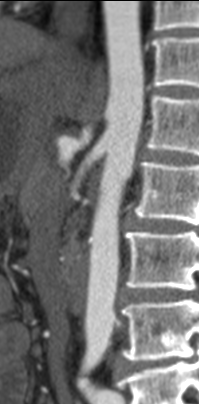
Sagittal CT angiogram reformat of the abdominal aorta.
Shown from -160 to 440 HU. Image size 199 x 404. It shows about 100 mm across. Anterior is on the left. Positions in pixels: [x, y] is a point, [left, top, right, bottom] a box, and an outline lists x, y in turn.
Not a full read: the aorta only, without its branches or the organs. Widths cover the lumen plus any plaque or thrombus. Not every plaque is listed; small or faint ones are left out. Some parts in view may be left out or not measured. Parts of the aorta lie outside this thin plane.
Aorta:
Aorta from the diaphragm to the abdominal part outline [103, 1, 138, 1, 144, 94, 134, 161, 119, 193, 117, 286, 112, 305, 114, 322, 108, 337, 110, 343, 101, 354, 87, 344, 86, 318, 91, 247, 87, 240, 91, 237, 100, 196, 105, 161, 105, 110, 110, 94]: not aneurysmal, dissected or narrowed, greatest width here about 18 mm.
IMPRESSION
No aneurysm, dissection or stenosis here.